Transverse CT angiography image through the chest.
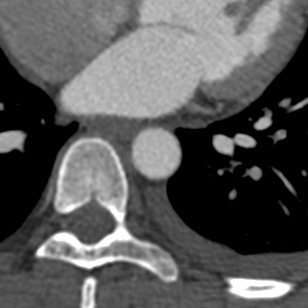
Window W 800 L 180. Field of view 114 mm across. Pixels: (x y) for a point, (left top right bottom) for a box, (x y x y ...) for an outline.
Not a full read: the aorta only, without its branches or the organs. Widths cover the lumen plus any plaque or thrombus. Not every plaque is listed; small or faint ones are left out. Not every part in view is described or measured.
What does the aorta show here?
Descending thoracic aorta (131 127 182 179): unremarkable, diameter about 19 mm. Lumen: about 330 HU.